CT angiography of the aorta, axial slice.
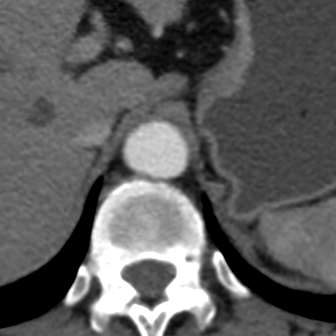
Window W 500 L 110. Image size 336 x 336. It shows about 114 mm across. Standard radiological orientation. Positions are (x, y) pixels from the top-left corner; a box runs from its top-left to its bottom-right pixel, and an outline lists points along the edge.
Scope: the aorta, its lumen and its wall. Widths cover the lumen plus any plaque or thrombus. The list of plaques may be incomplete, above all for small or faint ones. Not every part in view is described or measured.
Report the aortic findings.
Aorta (125, 123)-(185, 177): not aneurysmal, dissected or narrowed, measuring 21 by 19 mm.